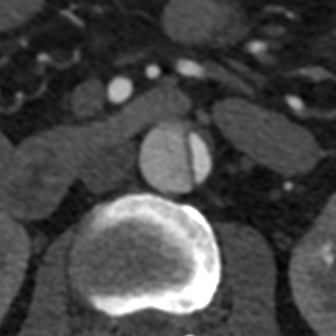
CT angiogram of the abdomen, axial slice.
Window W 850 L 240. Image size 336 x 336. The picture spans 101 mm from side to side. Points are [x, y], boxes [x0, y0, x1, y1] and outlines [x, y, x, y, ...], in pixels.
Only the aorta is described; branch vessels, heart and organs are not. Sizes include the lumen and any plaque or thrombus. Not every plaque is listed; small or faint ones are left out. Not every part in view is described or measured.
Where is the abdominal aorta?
[140, 124, 210, 191].
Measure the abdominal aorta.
Diameter about 21 mm.
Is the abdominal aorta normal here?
Dissected, with a true and a false lumen.
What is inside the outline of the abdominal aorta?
True lumen: [200, 161], on the left side. False lumen: [164, 160], along the right wall, about 270 HU.